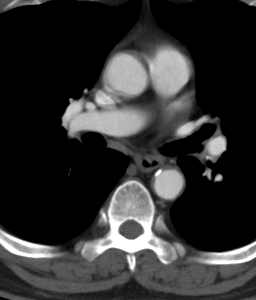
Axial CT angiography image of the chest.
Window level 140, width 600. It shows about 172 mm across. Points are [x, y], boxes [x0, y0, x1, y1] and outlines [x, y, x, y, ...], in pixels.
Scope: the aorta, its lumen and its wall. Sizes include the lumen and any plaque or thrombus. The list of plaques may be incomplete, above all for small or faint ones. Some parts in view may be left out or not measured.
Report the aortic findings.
Descending aorta: [152, 167, 184, 199]
- finding: single lumen, without aneurysm or stenosis
- size: measuring 22 by 22 mm
- lumen: outline [165, 170, 175, 170, 182, 178, 181, 188, 172, 198, 160, 196, 154, 187, 155, 176]
- wall calcification: [158, 172], on the right anterior side